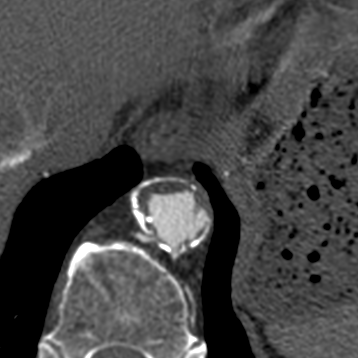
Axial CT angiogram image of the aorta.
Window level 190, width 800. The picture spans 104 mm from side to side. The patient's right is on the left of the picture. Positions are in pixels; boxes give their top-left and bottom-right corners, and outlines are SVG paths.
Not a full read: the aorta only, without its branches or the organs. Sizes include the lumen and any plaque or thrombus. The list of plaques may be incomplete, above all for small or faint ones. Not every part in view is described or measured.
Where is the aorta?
x1=131 y1=173 x2=211 y2=250.
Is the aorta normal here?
Non-enhancing wall thickening beside the lumen.
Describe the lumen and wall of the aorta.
Contrast-filled lumen: outline M185 192L193 195V213L202 211L206 218L199 232L169 250L149 216L150 201L154 195Z, taking 45% of the vessel's area, about 380 HU. Wall thickening: outline M165 175H187L199 182L206 206L194 211V195L187 190L169 195L152 193V185Z, on the anterior side, near 30 HU. Wall calcification: (x=139, y=216), on the right side.
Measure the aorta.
About 23 mm across.